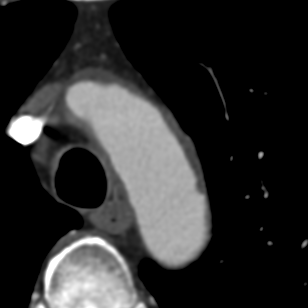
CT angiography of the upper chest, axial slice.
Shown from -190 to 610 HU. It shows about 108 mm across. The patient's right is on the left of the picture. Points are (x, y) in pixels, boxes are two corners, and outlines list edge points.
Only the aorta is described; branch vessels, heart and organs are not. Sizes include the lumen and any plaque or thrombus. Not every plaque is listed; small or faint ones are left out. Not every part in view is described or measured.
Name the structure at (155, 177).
Contrast-filled lumen of the aortic arch.
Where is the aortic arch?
Outline (84, 68) (103, 68) (110, 74) (117, 74) (135, 85) (149, 101) (164, 106) (197, 154) (201, 186) (207, 197) (207, 243) (186, 264) (166, 266) (145, 249) (137, 227) (131, 222) (129, 204) (110, 170) (106, 154) (82, 128) (64, 118) (64, 88).
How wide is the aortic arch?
Seen along its length, about 28 mm in width.
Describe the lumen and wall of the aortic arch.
Contrast-filled lumen: near 350 HU. Non-calcified plaque or thrombus: (69, 117); (95, 75); (190, 154).
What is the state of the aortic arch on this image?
Not aneurysmal, dissected or narrowed.